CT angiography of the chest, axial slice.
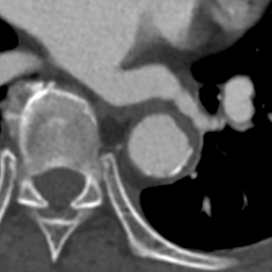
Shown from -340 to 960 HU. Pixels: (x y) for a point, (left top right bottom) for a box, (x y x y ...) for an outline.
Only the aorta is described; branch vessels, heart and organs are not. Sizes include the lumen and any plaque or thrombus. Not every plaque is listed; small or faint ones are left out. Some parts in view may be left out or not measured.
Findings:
Descending aorta outline (155 113 173 113 183 118 197 137 197 155 192 165 173 179 146 177 138 172 136 162 131 158 129 143 133 132): single lumen, without aneurysm or stenosis. Patent lumen: outline (160 115 166 115 183 134 188 151 178 165 164 173 142 170 131 157 129 146 136 127 148 118). Non-calcified wall material: (187 129), on the left anterior side. Calcified plaque: (177 169), along the left posterior wall.
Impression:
No aneurysm, dissection or stenosis here. Atherosclerosis, with calcified and non-calcified wall material.